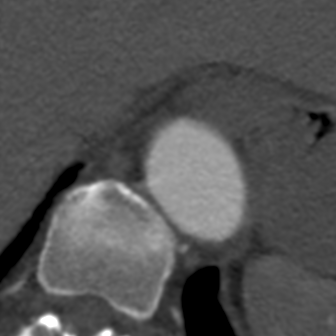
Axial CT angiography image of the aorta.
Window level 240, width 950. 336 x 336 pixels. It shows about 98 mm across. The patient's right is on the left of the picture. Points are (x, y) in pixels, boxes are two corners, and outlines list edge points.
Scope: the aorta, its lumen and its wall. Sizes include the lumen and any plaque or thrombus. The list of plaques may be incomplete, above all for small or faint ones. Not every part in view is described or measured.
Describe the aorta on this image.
Aorta: (148, 123)-(244, 237)
- finding: single lumen, without aneurysm or stenosis
- size: about 26 mm wide, cut at a slant
- lumen: near 350 HU